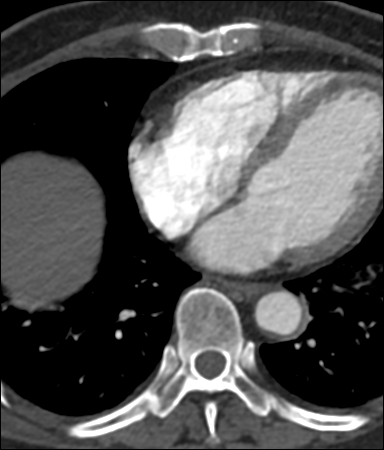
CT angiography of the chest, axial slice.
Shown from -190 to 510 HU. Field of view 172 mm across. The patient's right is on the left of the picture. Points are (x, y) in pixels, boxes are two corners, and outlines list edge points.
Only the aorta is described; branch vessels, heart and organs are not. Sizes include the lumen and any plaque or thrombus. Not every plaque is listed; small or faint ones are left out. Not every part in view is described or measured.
Aorta:
Descending aorta (257, 293)-(300, 338): no aneurysm, dissection or stenosis, diameter about 20 mm. Non-calcified wall material: outline (260, 327) (279, 333) (281, 338) (264, 335), along the right posterior wall, about 40 HU.
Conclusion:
No aneurysm, dissection or stenosis here. Non-calcified plaque or thrombus.